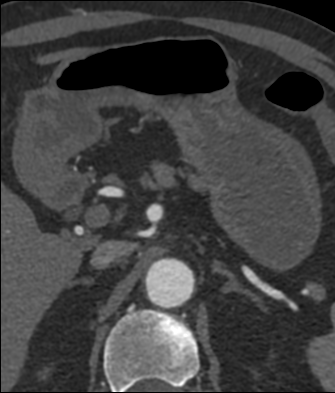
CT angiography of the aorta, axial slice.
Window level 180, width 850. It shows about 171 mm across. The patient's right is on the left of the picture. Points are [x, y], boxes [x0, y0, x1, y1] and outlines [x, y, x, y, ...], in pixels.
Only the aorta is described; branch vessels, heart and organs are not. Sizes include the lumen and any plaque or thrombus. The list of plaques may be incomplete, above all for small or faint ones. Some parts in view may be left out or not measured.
Findings:
Aorta [147, 259, 193, 307]: single lumen, without aneurysm or stenosis, measuring 25 by 24 mm. Contrast-filled lumen: near 360 HU.
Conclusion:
No aneurysm, dissection or stenosis here.